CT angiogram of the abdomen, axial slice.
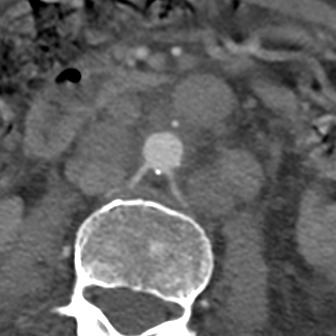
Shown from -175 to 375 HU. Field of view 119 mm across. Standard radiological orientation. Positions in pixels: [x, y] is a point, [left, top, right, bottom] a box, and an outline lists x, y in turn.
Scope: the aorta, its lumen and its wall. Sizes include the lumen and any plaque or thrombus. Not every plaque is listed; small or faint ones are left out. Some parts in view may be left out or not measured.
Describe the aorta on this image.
Abdominal aorta: [143, 133, 182, 175]
- finding: single lumen, without aneurysm or stenosis
- size: diameter about 15 mm
- patent lumen: near 200 HU